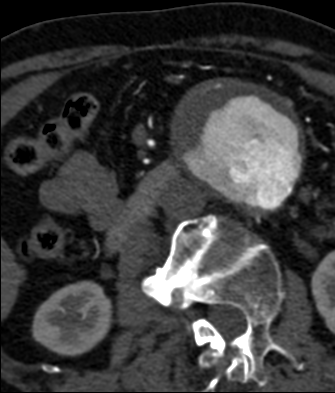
Axial CT angiography image of the abdomen.
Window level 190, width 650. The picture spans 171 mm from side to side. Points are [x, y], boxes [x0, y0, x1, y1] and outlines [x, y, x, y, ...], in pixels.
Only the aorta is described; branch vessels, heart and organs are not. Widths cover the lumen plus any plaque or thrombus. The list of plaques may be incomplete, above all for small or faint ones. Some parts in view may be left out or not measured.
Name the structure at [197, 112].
Non-calcified plaque or thrombus in the abdominal aorta.
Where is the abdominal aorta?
[174, 77, 303, 213].
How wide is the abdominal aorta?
Short axis about 62 mm (oblique cut).
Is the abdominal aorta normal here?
Aneurysm.
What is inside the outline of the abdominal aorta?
Patent lumen: outline [249, 96, 257, 97, 277, 113, 286, 117, 296, 130, 298, 143, 296, 151, 300, 156, 298, 175, 292, 183, 291, 192, 274, 209, 264, 209, 232, 199, 197, 176, 185, 160, 187, 153, 202, 151, 201, 137, 211, 113, 222, 110, 232, 98]. Non-calcified plaque or thrombus: [197, 112], along the right anterior wall; [241, 206], on the posterior side.